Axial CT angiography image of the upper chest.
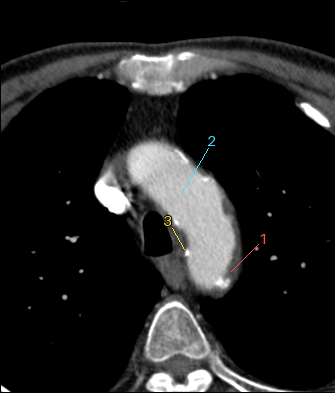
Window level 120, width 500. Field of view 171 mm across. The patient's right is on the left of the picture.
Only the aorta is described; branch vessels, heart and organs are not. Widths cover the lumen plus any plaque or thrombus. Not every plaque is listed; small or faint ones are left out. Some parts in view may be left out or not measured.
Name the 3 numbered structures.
1. Non-calcified wall material in the aortic arch.
2. Lumen of the aortic arch.
3. Calcified plaque in the aortic arch.
No aneurysm, dissection or stenosis here. Atherosclerosis, with calcified plaque and non-calcified plaque or thrombus.